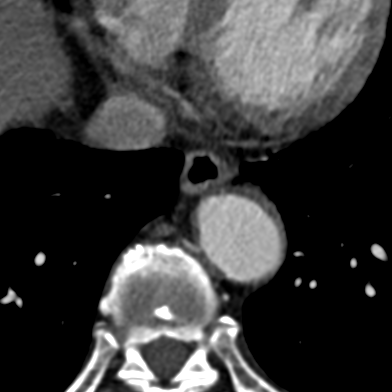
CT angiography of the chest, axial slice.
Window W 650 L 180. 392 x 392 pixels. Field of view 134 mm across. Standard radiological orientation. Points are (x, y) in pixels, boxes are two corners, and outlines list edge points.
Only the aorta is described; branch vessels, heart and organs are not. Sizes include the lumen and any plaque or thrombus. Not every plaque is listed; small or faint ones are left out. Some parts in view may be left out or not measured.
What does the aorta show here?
Descending aorta outline (226, 185) (259, 191) (279, 223) (275, 265) (248, 280) (233, 280) (223, 274) (202, 247) (202, 235) (196, 223) (200, 201): no aneurysm, dissection or stenosis, short axis about 27 mm (oblique cut). Lumen: near 300 HU. Non-calcified wall material: (250, 195), along the anterior wall.